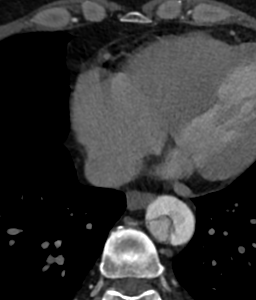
Axial CT angiogram image of the chest.
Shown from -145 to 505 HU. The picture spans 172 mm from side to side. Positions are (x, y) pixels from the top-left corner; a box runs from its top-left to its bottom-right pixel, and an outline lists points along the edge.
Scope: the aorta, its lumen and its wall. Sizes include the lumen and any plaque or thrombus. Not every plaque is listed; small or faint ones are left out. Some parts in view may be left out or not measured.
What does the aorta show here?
Descending aorta (146, 196)-(193, 244): dissection, 36 x 29 mm. True lumen: outline (160, 217) (165, 217) (169, 221) (165, 240) (160, 240) (150, 229) (148, 226) (150, 224) (147, 222) (147, 220) (151, 219) (159, 220), on the right posterior side. False lumen: (180, 215), about 300 HU.